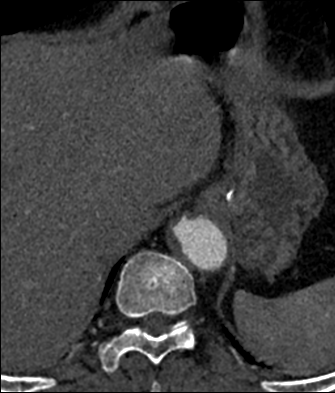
CT angiogram of the chest, axial slice.
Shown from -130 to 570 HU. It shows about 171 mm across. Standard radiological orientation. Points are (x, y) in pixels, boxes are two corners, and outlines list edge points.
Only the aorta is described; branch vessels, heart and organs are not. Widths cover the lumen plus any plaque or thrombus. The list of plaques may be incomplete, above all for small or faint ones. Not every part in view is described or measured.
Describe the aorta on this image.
Descending thoracic aorta (169, 216)-(226, 268): not aneurysmal, dissected or narrowed, short axis about 24 mm (oblique cut). Non-calcified plaque or thrombus: outline (170, 231) (173, 231) (181, 242) (181, 250) (188, 256) (188, 261) (182, 260) (170, 248), along the right wall.